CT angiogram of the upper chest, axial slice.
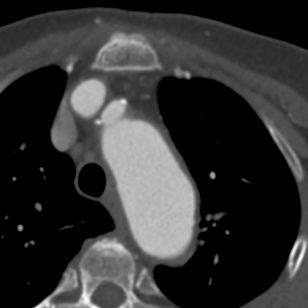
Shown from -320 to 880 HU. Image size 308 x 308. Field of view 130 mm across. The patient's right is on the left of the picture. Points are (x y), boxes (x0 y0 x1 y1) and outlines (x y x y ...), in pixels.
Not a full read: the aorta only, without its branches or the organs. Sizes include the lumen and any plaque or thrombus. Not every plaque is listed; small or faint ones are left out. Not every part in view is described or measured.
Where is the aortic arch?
Outline (113 101 123 104 123 116 127 120 143 121 161 136 193 190 196 224 191 228 190 239 186 245 173 256 148 253 140 246 130 228 116 177 103 152 100 118 103 109).
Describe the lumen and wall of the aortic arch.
Lumen: near 540 HU.
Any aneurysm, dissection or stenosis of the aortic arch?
Not aneurysm-sized on this cut, with no dissection or stenosis.
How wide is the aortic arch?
Seen along its length, about 29 mm in width.